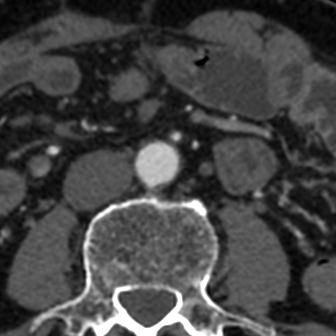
Axial CT angiogram image of the abdomen.
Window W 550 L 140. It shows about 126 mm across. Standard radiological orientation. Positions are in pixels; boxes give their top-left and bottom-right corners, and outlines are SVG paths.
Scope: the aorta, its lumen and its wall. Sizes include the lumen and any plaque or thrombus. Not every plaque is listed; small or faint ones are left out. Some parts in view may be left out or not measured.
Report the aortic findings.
[{"segment": "abdominal aorta", "location": "x1=137 y1=145 x2=176 y2=183", "finding": "no aneurysm, dissection or stenosis", "size": "about 15 mm across", "patent lumen": "about 270 HU"}]